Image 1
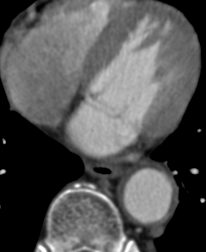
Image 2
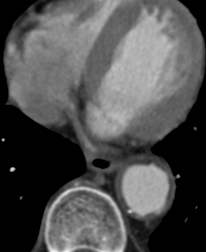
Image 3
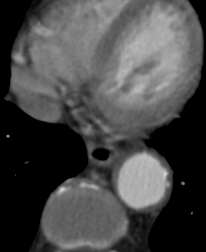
Consecutive axial CT angiography images running from head to feet.
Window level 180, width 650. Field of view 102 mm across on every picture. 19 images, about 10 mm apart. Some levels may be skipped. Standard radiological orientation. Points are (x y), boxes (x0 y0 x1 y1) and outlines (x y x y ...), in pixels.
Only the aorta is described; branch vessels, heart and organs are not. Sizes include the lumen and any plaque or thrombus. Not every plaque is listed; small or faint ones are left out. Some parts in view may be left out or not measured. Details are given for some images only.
Image 1. Descending aorta (125 169 175 221): single lumen, without aneurysm or stenosis, measuring 27 by 24 mm.
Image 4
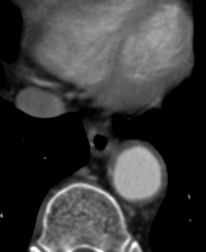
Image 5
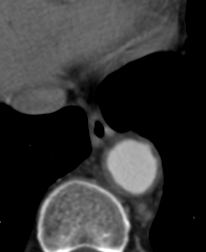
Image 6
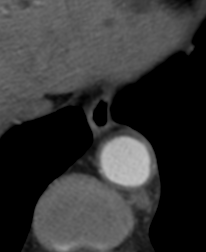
Image 5. Aorta (108 142 154 192): single lumen, without aneurysm or stenosis, measuring 26 by 22 mm.
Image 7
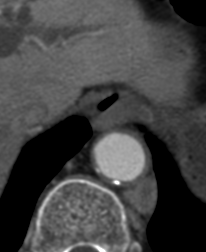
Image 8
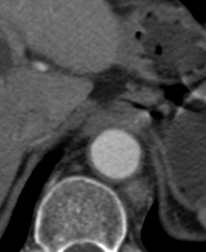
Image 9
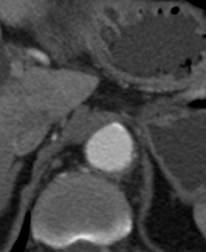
Image 7. Aorta (95 133 143 183): not aneurysmal, dissected or narrowed, 25 x 23 mm. Wall calcification: (116 182), along the posterior wall.
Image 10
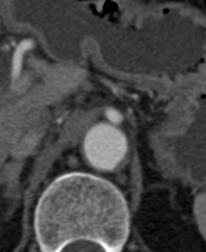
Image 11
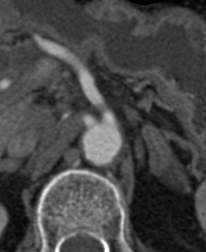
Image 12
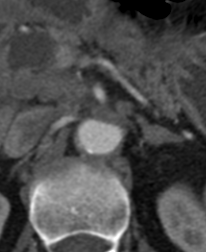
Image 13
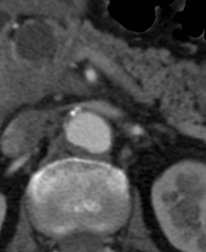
Image 10. Aorta (85 125 128 170): no aneurysm, dissection or stenosis, measuring 24 by 20 mm. Non-calcified wall material: (122 163), along the left posterior wall.
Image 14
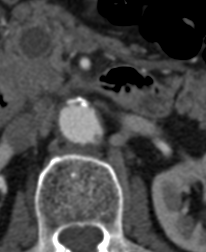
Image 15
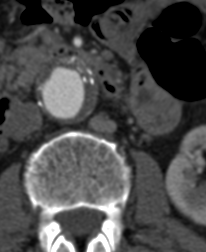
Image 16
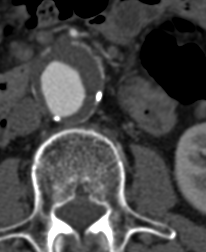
Image 15. Abdominal aorta (36 55 94 122): aneurysmal dilatation, 33 x 29 mm. Lumen: (63 94). Non-calcified wall material: (45 74), on the right anterior side; (88 95), along the left posterior wall.
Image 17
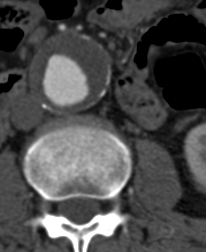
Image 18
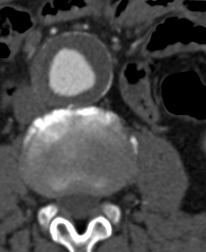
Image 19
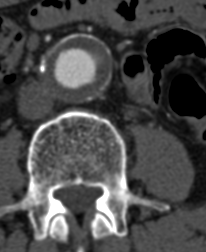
Image 17. Abdominal aorta (30 34 109 112): aneurysmal, measuring 40 by 39 mm. Lumen: (64 82), on the right posterior side. Non-calcified wall material: (88 56).
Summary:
Aneurysm of the abdominal aorta, seen from images 15 to 19, widest on image 17 (short axis about 39 mm). Calcified and non-calcified wall material.